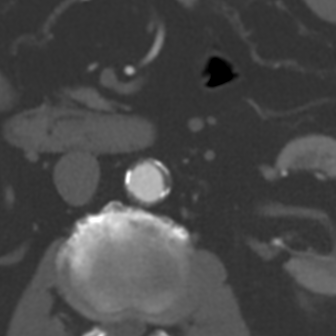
CT angiography of the abdomen, axial slice.
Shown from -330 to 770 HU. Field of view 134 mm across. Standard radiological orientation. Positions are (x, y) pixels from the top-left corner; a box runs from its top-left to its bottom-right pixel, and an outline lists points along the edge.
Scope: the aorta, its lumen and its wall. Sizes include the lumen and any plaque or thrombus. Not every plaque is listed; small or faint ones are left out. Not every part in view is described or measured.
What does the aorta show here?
Abdominal aorta outline (142, 160) (160, 161) (171, 175) (169, 192) (152, 204) (142, 204) (135, 200) (125, 185) (125, 173): not aneurysmal, dissected or narrowed, 19 x 18 mm. Contrast-filled lumen: (147, 182), near 440 HU. Non-calcified plaque or thrombus: (167, 179), on the left side, about 40 HU. Wall calcification: (128, 178), along the right wall.